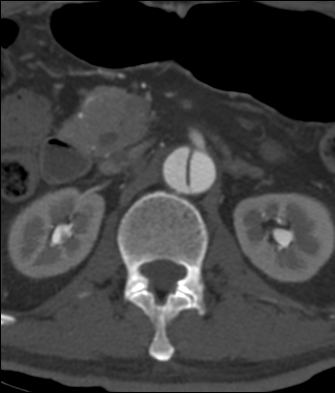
CT angiography of the aorta, axial slice.
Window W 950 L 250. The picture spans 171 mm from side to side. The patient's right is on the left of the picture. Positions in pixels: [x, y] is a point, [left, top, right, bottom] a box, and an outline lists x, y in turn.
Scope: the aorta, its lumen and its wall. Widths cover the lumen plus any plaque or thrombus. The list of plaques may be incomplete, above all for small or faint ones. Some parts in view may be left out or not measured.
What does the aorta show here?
Aorta outline [194, 139, 201, 140, 203, 152, 213, 162, 214, 180, 200, 192, 177, 192, 165, 180, 164, 162, 176, 149, 186, 147]: dissected, with a true and a false lumen, diameter about 26 mm. True lumen: outline [195, 151, 204, 153, 213, 162, 214, 180, 206, 189, 188, 193, 190, 160], on the left side. False lumen: [175, 170], on the right side, near 390 HU.